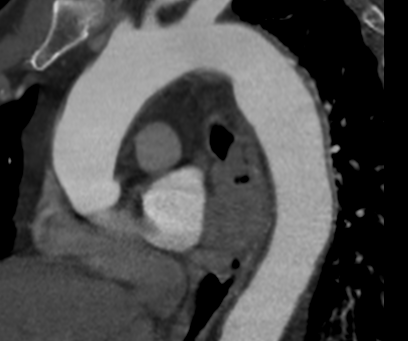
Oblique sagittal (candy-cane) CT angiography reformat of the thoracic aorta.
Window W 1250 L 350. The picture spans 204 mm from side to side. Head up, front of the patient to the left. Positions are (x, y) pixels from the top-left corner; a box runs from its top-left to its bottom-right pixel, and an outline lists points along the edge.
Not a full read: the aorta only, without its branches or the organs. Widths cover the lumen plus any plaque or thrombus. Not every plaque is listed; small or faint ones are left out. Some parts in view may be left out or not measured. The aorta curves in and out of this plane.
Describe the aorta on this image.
[{"segment": "aorta from the ascending part to the descending thoracic part", "location": "outline (189, 20) (238, 25) (265, 40) (291, 64) (319, 123) (330, 221) (277, 340) (219, 340) (230, 310) (271, 250) (279, 219) (270, 160) (230, 74) (199, 64) (155, 89) (125, 128) (113, 164) (54, 164) (55, 135) (68, 98) (118, 26) (141, 30) (154, 23) (167, 30)", "finding": "mild dilatation in the descending part", "size": "up to about 33 mm wide on this picture"}]